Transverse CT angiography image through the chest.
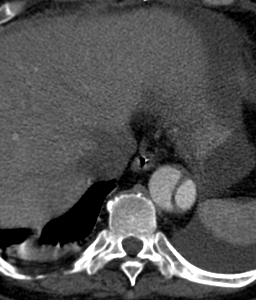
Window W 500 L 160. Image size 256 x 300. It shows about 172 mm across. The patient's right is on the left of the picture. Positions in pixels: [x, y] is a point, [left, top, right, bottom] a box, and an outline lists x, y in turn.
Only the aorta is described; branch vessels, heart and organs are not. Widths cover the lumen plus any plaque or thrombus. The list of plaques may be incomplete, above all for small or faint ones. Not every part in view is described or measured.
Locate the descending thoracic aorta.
Outline [169, 164, 175, 164, 185, 168, 190, 173, 195, 186, 194, 200, 188, 207, 178, 211, 170, 211, 157, 204, 153, 200, 149, 188, 153, 174, 159, 168].
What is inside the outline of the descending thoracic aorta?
True lumen: outline [186, 180, 191, 180, 194, 184, 195, 195, 191, 204, 183, 209, 177, 205, 175, 195, 177, 189], on the left posterior side, near 240 HU. False lumen: [162, 183], on the right side, near 210 HU. Non-calcified plaque or thrombus: outline [169, 164, 175, 164, 185, 168, 192, 177, 192, 179, 183, 181, 176, 189, 174, 199, 176, 205, 182, 209, 178, 211, 169, 210, 173, 207, 170, 200, 171, 192, 180, 178, 180, 171, 169, 166], on the left anterior side, about 70 HU.
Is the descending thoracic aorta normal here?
Dissection, with two lumens.
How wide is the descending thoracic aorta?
Measuring 33 by 31 mm.